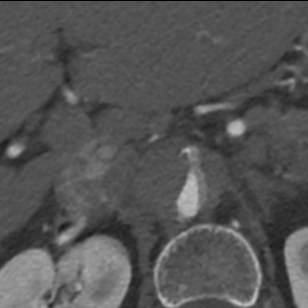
CT angiography of the aorta, axial slice.
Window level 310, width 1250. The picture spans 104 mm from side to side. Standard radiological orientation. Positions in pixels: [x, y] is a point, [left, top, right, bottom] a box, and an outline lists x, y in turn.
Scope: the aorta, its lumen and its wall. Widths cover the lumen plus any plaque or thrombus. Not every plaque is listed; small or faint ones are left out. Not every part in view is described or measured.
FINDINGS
Aorta outline [172, 137, 183, 137, 213, 149, 223, 165, 221, 195, 213, 203, 203, 205, 189, 219, 158, 217, 146, 211, 134, 197, 134, 181, 144, 166, 148, 151]: dissected, with a true and a false lumen, measuring 31 by 27 mm. True lumen: outline [190, 146, 198, 151, 197, 161, 207, 193, 201, 207, 190, 218, 179, 218, 176, 199, 190, 169, 186, 153], on the left posterior side, about 540 HU. False lumen: [153, 190], along the right wall; [214, 173], along the left wall.
Conclusion:
Dissection of the aorta.